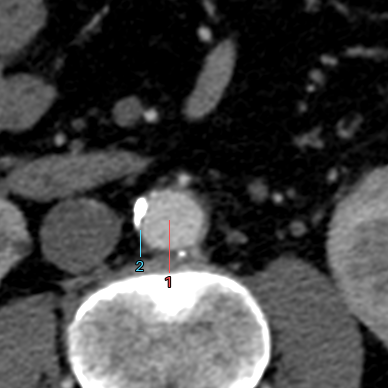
Axial CT angiography image of the abdomen.
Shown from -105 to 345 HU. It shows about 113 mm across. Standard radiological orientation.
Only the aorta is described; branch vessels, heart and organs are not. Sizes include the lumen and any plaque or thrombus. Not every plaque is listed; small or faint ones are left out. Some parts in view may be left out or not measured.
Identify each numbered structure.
1. Contrast-filled lumen of the abdominal aorta.
2. Calcified plaque in the abdominal aorta.
No aneurysm, dissection or stenosis here. Atherosclerosis, with aortic wall calcification.